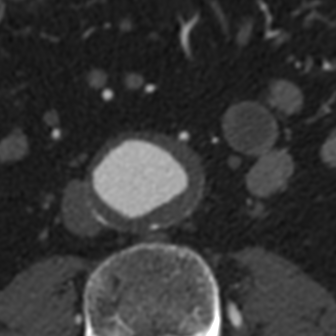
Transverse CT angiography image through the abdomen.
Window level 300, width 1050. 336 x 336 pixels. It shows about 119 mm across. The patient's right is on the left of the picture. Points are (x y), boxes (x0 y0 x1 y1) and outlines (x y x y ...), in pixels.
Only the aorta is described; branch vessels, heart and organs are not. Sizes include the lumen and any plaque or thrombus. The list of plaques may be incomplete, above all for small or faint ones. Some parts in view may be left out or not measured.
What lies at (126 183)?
Lumen of the abdominal aorta.
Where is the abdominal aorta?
Outline (126 131 160 133 185 143 195 153 204 173 204 187 200 196 173 223 154 223 139 231 113 231 93 217 87 198 91 160 110 139).
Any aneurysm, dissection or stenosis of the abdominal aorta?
Aneurysm.
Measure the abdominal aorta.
42 x 35 mm.
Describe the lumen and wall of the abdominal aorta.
Lumen: outline (125 141 151 143 168 154 185 175 185 185 177 193 141 216 124 216 114 210 93 187 93 171 112 152 120 152 120 144). Non-calcified plaque or thrombus: (189 194), near 40 HU.